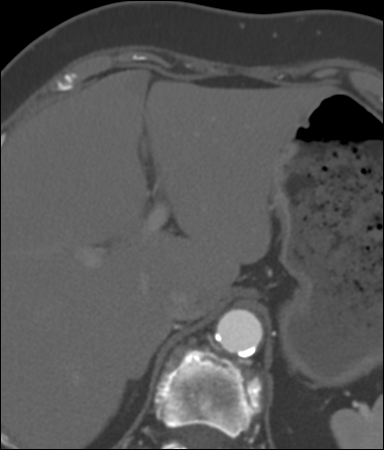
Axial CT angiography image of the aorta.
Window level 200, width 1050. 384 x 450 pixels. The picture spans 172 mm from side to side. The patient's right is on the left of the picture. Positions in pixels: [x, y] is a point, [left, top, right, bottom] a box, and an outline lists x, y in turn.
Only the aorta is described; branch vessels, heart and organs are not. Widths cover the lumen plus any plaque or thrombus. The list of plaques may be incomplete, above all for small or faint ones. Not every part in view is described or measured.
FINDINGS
Aorta [213, 308, 264, 359]: single lumen, without aneurysm or stenosis, diameter about 23 mm. Lumen: outline [231, 309, 246, 309, 260, 321, 262, 334, 258, 344, 251, 344, 232, 352, 224, 348, 224, 340, 216, 327, 219, 320], about 420 HU. Calcified plaque: [218, 337], along the right wall; [249, 352], along the posterior wall.
Summary:
No aneurysm, dissection or stenosis here. Atherosclerosis, with calcified plaque.